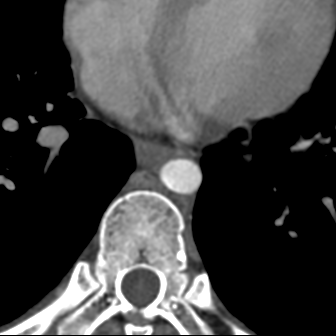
Axial CT angiogram image of the chest.
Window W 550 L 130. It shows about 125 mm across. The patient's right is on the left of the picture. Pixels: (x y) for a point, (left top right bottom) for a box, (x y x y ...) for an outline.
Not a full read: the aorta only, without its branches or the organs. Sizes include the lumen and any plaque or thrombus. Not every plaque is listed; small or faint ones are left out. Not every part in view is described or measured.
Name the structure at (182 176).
Contrast-filled lumen of the descending aorta.
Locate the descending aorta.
Outline (178 160 191 162 196 167 198 180 190 190 177 191 163 180 163 169).
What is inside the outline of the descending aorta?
Contrast-filled lumen: about 300 HU.
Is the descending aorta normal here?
Not aneurysmal, dissected or narrowed.
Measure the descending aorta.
Measuring 14 by 12 mm.